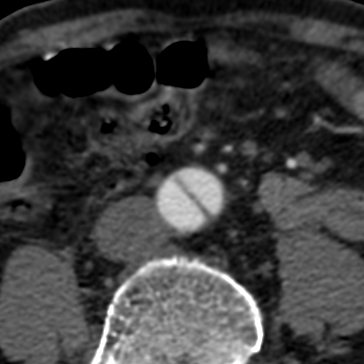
Transverse CT angiogram image through the abdomen.
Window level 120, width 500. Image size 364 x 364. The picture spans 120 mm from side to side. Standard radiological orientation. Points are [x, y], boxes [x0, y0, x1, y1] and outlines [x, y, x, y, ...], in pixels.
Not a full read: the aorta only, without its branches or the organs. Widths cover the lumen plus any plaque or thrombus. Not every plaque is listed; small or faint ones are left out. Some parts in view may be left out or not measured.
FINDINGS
Abdominal aorta outline [185, 170, 208, 174, 218, 186, 218, 207, 205, 214, 196, 226, 175, 226, 158, 204, 165, 182]: dissection, with two lumens, 21 x 18 mm. True lumen: [178, 208], on the right posterior side. False lumen: [204, 186], along the left anterior wall, about 250 HU.
IMPRESSION
Dissection of the abdominal aorta.